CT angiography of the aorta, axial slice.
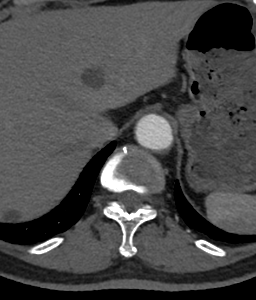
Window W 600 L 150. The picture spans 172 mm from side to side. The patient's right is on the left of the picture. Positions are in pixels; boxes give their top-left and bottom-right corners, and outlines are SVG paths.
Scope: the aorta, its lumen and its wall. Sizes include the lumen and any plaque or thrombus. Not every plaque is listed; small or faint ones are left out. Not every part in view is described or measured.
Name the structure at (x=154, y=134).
Contrast-filled lumen of the aorta.
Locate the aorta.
x1=137 y1=115 x2=171 y2=148.
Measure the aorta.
25 x 22 mm.
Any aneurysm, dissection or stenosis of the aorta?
Single lumen, without aneurysm or stenosis.
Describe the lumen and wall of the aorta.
Contrast-filled lumen: about 270 HU.